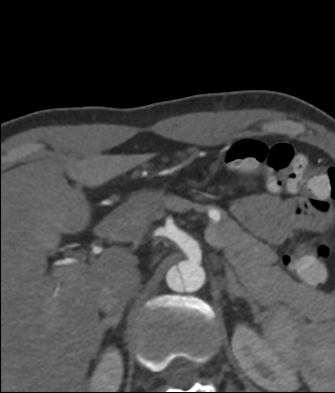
CT angiography of the abdomen, axial slice.
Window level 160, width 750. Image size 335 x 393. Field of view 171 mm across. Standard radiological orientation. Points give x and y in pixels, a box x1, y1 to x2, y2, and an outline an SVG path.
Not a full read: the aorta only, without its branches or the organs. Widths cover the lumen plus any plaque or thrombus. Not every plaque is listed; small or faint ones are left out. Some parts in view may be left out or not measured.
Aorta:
Abdominal aorta x1=168 y1=253 x2=203 y2=291: dissection, with two lumens, 21 x 17 mm. True lumen: outline M191 253L199 255L198 265L203 271V282L195 290L189 291L179 274L178 264L187 261Z, on the left anterior side. False lumen: (x=174, y=279), on the right posterior side, near 320 HU.
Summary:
Dissection of the abdominal aorta.